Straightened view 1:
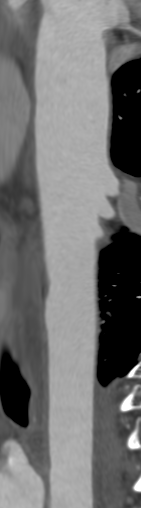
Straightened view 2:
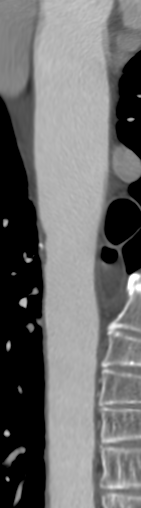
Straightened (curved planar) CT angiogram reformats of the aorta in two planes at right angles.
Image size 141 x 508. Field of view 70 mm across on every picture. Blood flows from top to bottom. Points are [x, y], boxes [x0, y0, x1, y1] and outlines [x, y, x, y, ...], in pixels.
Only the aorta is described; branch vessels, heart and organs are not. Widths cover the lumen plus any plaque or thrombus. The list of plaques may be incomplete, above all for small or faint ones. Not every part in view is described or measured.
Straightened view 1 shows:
Aorta from the ascending part to the descending thoracic part [35, 0, 115, 507]: borderline calibre in the ascending part; not dissected or narrowed, greatest width here about 36 mm.
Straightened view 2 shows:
Aorta from the ascending part to the descending thoracic part [35, 0, 110, 507]: borderline calibre in the ascending part; not dissected or narrowed, up to about 36 mm wide on this picture.
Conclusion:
Borderline calibre of the ascending aorta.